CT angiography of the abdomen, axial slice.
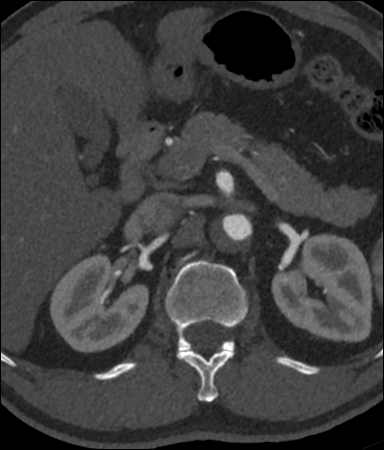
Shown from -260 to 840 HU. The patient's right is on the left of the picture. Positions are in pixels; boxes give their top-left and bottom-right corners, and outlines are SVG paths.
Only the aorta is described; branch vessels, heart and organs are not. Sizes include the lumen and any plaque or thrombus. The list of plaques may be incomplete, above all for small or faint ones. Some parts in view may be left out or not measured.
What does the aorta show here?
Abdominal aorta outline M232 215H244L251 231L241 249L226 252L215 245L212 231L219 219Z: dissected, with a true and a false lumen. True lumen: outline M232 215H244L251 227V231L242 239H233L224 229V219Z, along the left anterior wall. False lumen: outline M219 219L222 228L230 239L246 240L241 249L226 252L215 245L212 231Z, on the right posterior side, about 50 HU.